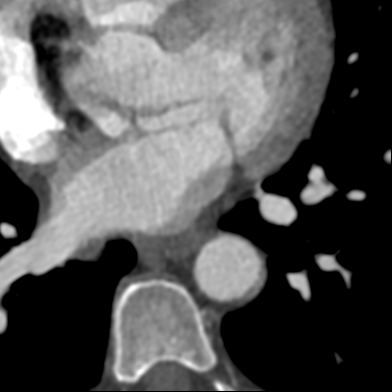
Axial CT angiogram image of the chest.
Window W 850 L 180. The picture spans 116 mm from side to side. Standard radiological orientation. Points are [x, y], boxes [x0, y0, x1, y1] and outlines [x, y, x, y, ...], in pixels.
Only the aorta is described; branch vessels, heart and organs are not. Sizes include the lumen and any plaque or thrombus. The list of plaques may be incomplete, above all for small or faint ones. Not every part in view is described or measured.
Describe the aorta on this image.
[{"segment": "descending thoracic aorta", "location": "outline [219, 236, 244, 241, 260, 261, 258, 280, 242, 296, 214, 298, 200, 287, 196, 278, 200, 250]", "finding": "normal", "size": "19 x 19 mm"}]